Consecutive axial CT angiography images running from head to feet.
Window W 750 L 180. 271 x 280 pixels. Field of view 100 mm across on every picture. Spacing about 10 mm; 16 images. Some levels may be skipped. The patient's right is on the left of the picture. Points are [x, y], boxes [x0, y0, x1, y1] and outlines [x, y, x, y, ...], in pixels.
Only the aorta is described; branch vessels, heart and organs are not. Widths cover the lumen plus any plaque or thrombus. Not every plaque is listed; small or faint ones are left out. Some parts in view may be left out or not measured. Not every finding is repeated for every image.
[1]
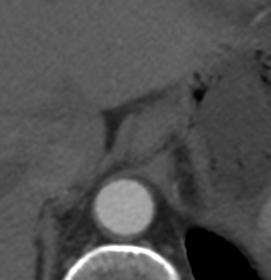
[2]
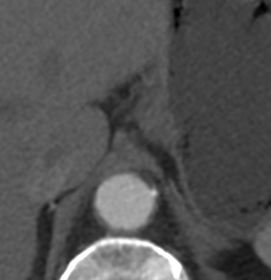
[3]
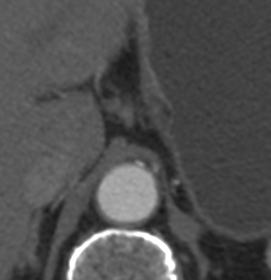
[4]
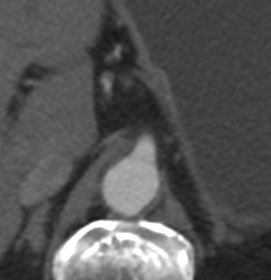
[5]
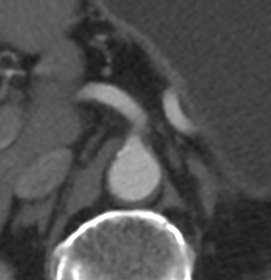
Image 5. Abdominal aorta [110, 146, 158, 198]: no aneurysm, dissection or stenosis, diameter about 19 mm.
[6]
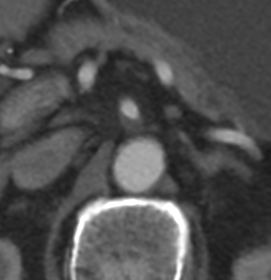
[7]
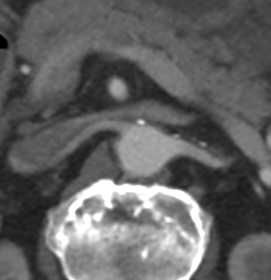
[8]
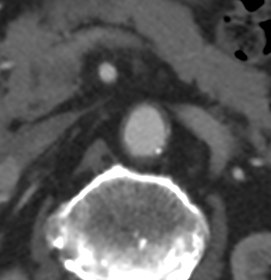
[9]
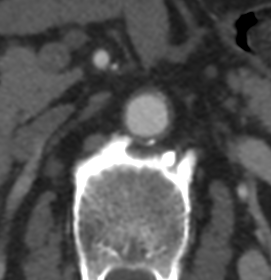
Image 7. Abdominal aorta [119, 121, 172, 174]: not aneurysmal, dissected or narrowed, about 20 mm across. Calcified plaque: [141, 122], on the anterior side.
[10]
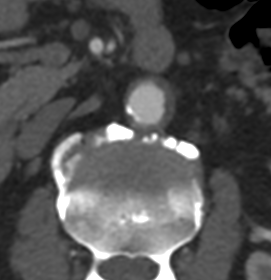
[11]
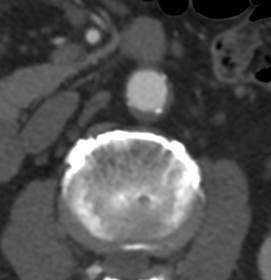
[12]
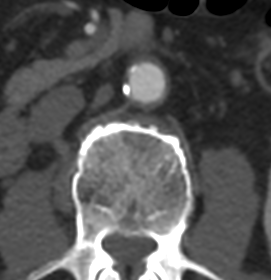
Image 10. Abdominal aorta [128, 85, 162, 124]: no aneurysm, dissection or stenosis, 15 x 13 mm.
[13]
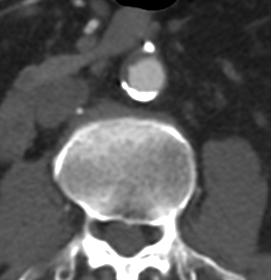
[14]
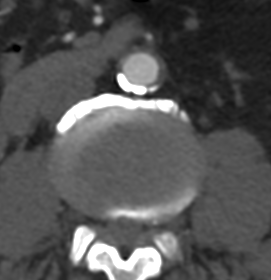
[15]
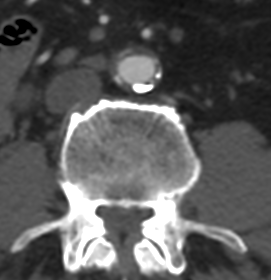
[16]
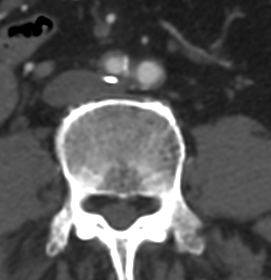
Image 16. Left iliac artery [147, 72]: no dissection or stenosis seen.
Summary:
No aneurysm, dissection or stenosis on these images. Atherosclerosis, with calcified plaque and non-calcified plaque or thrombus.